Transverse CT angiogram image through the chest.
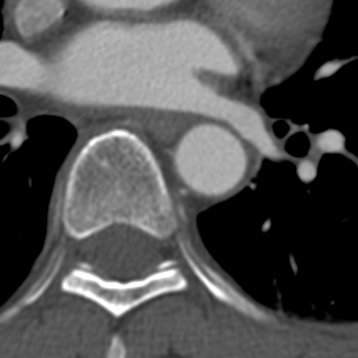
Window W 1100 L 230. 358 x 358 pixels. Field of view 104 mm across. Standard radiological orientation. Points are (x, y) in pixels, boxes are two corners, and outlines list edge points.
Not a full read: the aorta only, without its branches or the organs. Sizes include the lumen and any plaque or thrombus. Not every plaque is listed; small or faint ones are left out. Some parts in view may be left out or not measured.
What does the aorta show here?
[{"segment": "descending aorta", "location": "outline (199, 125) (215, 125) (228, 132) (243, 149) (245, 168) (236, 184) (222, 193) (194, 189) (177, 170) (177, 149)", "finding": "single lumen, without aneurysm or stenosis", "size": "20 x 19 mm"}]